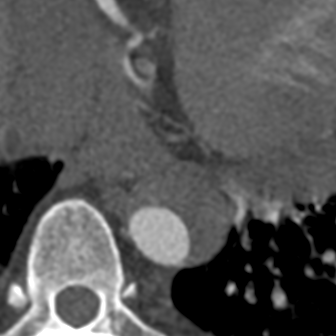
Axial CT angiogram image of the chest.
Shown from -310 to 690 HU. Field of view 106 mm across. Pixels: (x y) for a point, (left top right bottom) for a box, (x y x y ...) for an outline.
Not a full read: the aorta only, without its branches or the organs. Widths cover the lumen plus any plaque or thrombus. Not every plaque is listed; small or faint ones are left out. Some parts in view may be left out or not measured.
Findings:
Descending aorta (129 169 227 266): dissected segment, 32 x 31 mm. True lumen: (160 234), on the right posterior side, near 370 HU. Non-calcified wall material: (195 201), on the left anterior side, near 50 HU.
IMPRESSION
Dissection of the descending aorta.